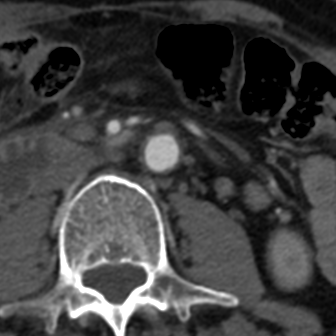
CT angiography of the abdomen, axial slice.
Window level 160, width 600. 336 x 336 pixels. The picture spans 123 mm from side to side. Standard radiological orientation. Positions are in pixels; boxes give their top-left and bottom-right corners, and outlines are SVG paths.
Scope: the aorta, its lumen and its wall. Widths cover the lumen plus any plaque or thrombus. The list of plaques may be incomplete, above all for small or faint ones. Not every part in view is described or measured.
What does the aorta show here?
Abdominal aorta outline M162 134H168L176 144V161L171 166L154 170L146 162V146L152 138Z: single lumen, without aneurysm or stenosis, 14 x 11 mm. Lumen: near 280 HU.